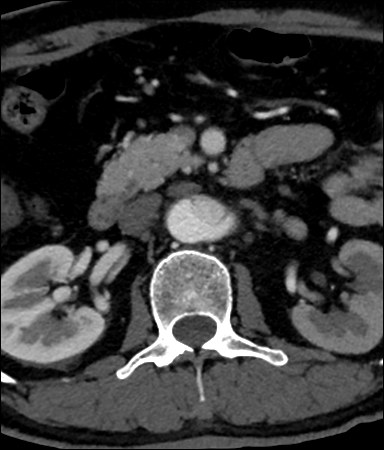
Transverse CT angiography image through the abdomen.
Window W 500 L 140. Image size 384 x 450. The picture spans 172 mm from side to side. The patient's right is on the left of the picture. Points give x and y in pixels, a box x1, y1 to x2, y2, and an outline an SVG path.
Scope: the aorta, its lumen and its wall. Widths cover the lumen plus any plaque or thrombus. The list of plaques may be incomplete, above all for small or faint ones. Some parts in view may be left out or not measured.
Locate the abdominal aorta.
x1=168 y1=197 x2=233 y2=242.
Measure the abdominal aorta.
About 20 mm wide, cut at a slant.
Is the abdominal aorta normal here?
Dissection, with two lumens.
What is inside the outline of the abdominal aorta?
True lumen: (x=208, y=212), on the left anterior side. False lumen: outline M181 200L185 201L188 212L203 224L218 226L230 217H233V224L214 240L182 242L168 228V215Z, on the right posterior side, about 270 HU.